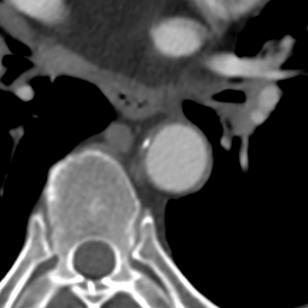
Transverse CT angiogram image through the chest.
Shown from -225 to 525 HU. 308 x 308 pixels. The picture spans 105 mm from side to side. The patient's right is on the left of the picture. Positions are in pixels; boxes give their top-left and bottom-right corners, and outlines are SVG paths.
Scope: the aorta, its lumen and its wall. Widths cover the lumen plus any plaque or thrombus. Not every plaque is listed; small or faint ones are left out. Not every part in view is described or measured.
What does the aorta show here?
Descending aorta x1=142 y1=127 x2=204 y2=189: single lumen, without aneurysm or stenosis, measuring 22 by 21 mm.